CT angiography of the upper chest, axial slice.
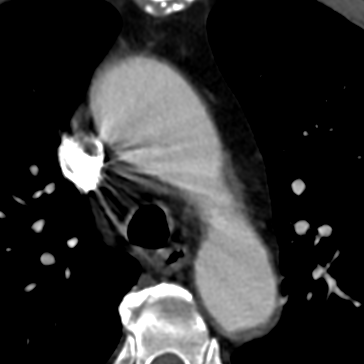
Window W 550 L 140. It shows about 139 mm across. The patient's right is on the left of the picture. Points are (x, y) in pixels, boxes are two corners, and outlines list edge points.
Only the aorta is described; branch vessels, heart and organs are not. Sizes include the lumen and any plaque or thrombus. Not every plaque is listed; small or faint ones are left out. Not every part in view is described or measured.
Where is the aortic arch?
Outline (129, 59) (164, 64) (204, 107) (218, 141) (221, 183) (264, 248) (274, 279) (278, 318) (261, 335) (230, 338) (215, 327) (196, 283) (196, 262) (208, 238) (199, 202) (184, 188) (124, 160) (99, 130) (94, 87).
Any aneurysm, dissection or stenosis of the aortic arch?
Wider than usual; no dissection or stenosis.
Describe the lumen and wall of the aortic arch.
Contrast-filled lumen: near 220 HU. Non-calcified plaque or thrombus: (253, 332).
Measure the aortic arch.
Cut lengthwise, about 36 mm wide.